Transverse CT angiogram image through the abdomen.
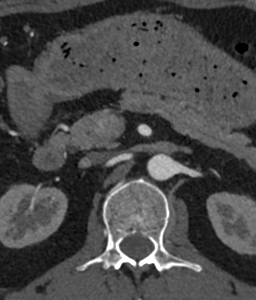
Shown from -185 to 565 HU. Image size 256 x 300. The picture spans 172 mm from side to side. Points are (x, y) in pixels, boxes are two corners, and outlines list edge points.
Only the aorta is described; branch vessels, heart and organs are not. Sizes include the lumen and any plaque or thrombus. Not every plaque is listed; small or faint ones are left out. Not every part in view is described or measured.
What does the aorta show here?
Abdominal aorta (148, 155)-(176, 179): not aneurysmal, dissected or narrowed, measuring 19 by 16 mm.